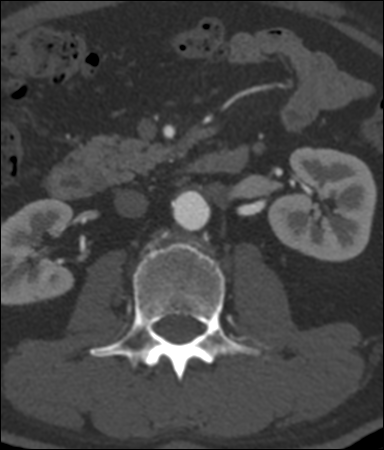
Axial CT angiography image of the abdomen.
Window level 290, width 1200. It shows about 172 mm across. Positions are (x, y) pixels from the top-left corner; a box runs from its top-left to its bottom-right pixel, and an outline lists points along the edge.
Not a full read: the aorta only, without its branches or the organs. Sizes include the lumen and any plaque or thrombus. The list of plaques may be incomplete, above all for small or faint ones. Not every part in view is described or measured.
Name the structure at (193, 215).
Contrast-filled lumen of the abdominal aorta.
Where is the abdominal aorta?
(176, 194)-(207, 227).
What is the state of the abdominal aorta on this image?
Single lumen, without aneurysm or stenosis.
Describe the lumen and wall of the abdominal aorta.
Contrast-filled lumen: about 490 HU.
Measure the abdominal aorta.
About 15 mm across.